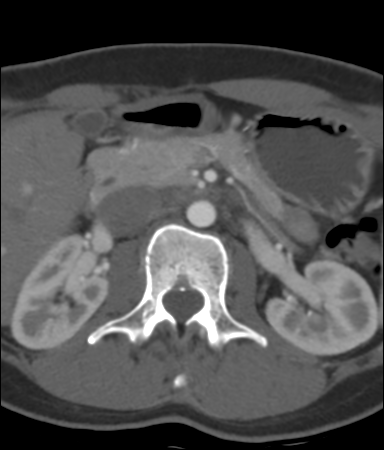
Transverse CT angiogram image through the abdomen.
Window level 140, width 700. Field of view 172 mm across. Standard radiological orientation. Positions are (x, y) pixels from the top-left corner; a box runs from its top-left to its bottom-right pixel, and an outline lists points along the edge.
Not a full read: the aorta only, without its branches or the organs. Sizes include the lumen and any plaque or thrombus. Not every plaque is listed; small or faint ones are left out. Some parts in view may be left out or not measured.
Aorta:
Abdominal aorta (189, 203)-(213, 225): no aneurysm, dissection or stenosis, about 11 mm across. Contrast-filled lumen: near 300 HU.
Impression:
No aneurysm, dissection or stenosis here.